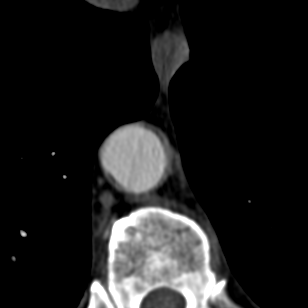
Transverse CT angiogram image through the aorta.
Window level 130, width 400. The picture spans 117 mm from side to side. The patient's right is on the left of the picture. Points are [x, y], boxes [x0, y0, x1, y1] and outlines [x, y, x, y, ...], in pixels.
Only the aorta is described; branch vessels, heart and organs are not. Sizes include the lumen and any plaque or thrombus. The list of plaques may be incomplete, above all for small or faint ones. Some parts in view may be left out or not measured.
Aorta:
Aorta [101, 121, 178, 195]: no aneurysm, dissection or stenosis, 30 x 28 mm. Contrast-filled lumen: outline [130, 124, 149, 129, 166, 153, 167, 163, 162, 176, 146, 192, 125, 190, 109, 172, 105, 172, 101, 163, 101, 149, 107, 138], near 190 HU. Non-calcified wall material: outline [141, 121, 154, 122, 164, 128, 178, 151, 174, 176, 155, 193, 148, 191, 163, 176, 168, 163, 167, 153, 159, 138, 141, 125], on the left side.
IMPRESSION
No aneurysm, dissection or stenosis here. Atherosclerosis, with non-calcified plaque or thrombus.